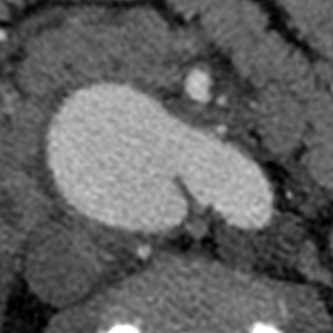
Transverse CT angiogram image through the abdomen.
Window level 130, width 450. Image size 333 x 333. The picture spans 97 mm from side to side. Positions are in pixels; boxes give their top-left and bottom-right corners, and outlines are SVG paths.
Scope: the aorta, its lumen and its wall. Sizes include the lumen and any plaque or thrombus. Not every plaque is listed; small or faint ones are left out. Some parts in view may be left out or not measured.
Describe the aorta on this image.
Abdominal aorta outline M103 78L127 81L179 120L195 124L237 150L267 182L269 218L262 225H237L209 206L195 204L174 232L149 234L103 225L89 215L77 213L52 185L47 171V132L63 100L73 90Z: aneurysmal, cut lengthwise, about 38 mm wide. Non-calcified wall material: (x=178, y=181).